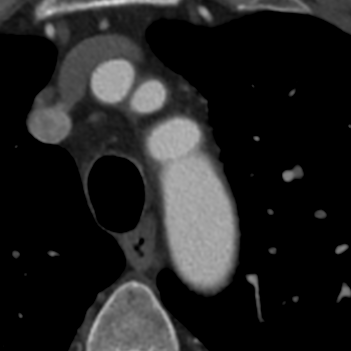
CT angiogram of the upper chest, axial slice.
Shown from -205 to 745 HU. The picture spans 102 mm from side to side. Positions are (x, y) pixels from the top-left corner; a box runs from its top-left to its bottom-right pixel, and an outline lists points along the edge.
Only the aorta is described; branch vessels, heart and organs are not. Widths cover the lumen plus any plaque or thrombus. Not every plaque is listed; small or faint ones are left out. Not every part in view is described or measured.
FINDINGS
Aortic arch outline (176, 121) (193, 121) (198, 126) (198, 152) (221, 181) (230, 202) (230, 267) (213, 286) (197, 286) (186, 279) (171, 255) (164, 223) (162, 163) (151, 154) (151, 140): single lumen, without aneurysm or stenosis, seen along its length, about 19 mm in width.
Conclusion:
No aneurysm, dissection or stenosis here.